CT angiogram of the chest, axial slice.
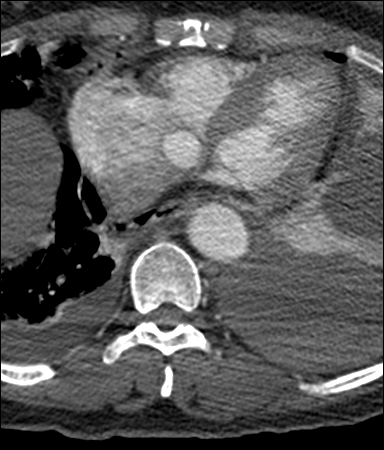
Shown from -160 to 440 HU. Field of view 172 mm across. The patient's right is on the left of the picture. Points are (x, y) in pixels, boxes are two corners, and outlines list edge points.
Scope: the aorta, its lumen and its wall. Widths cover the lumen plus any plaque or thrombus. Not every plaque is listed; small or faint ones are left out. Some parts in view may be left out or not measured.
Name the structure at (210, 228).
Patent lumen of the descending thoracic aorta.
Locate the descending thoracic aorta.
(189, 204)-(246, 260).
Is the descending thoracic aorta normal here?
No aneurysm, dissection or stenosis.
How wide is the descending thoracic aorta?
Measuring 28 by 23 mm.
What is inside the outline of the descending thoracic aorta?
Patent lumen: near 270 HU.